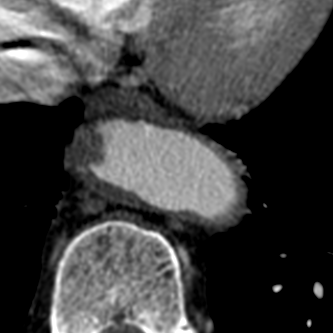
CT angiography of the chest, axial slice.
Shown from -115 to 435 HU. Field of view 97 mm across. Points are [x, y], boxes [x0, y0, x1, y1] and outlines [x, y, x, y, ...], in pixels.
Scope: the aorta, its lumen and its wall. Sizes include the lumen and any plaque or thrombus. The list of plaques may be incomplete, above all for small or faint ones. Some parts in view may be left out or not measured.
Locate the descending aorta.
Outline [135, 118, 182, 132, 205, 146, 233, 176, 233, 201, 220, 214, 200, 214, 193, 209, 167, 209, 149, 202, 122, 200, 94, 186, 80, 167, 84, 137, 103, 123, 128, 123].
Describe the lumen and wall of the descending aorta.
Patent lumen: near 230 HU. Non-calcified plaque or thrombus: outline [98, 126, 104, 132, 106, 155, 101, 165, 90, 167, 99, 178, 133, 189, 141, 202, 122, 200, 94, 186, 84, 176, 80, 146], near 20 HU.
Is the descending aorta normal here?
Not aneurysmal, dissected or narrowed.
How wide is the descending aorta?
Seen along its length, about 24 mm in width.